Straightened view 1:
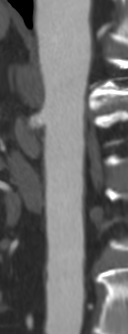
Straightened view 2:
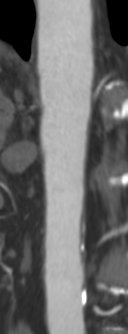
Straightened (curved planar) CT angiogram reformats of the aorta in two planes at right angles.
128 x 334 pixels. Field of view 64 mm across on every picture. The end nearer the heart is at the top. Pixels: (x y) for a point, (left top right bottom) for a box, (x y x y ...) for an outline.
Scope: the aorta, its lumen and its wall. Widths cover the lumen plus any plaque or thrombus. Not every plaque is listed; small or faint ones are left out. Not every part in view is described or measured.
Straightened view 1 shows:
Aorta from the descending thoracic part to the abdominal part (35 0 91 333): not aneurysmal, dissected or narrowed, greatest width here about 26 mm. Non-calcified wall material: (45 271), near 30 HU.
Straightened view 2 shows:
Aorta from the descending thoracic part to the abdominal part (38 0 93 333): not aneurysmal, dissected or narrowed, up to about 27 mm wide on this picture. Non-calcified wall material: (83 218); (83 259). Wall calcification: (84 297).
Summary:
No aneurysm, dissection or stenosis here. Atherosclerosis, with calcified plaque and non-calcified plaque or thrombus.